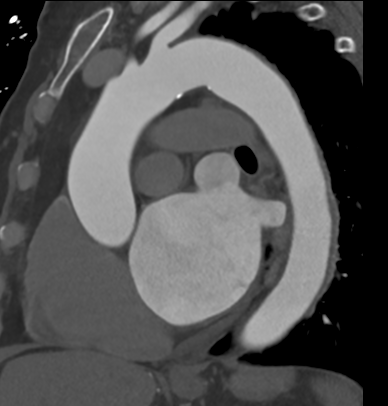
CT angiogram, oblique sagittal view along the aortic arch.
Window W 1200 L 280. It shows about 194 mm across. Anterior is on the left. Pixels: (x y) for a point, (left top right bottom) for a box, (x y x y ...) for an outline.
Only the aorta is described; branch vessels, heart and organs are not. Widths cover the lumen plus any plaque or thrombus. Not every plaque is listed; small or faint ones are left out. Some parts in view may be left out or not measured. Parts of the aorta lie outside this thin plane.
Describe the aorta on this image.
Aorta from the ascending part to the descending thoracic part outline (194 39 239 47 283 82 335 213 330 267 319 296 278 337 257 346 244 342 244 331 283 278 295 213 283 165 250 114 202 83 191 86 136 135 128 159 134 214 77 214 70 196 70 161 107 83 151 54): no aneurysm, dissection or stenosis, greatest width here about 30 mm. Non-calcified wall material: outline (327 189 330 191 329 200 335 213 333 227 330 226 331 219 326 200). Wall calcification: (178 95).